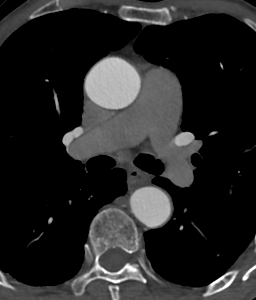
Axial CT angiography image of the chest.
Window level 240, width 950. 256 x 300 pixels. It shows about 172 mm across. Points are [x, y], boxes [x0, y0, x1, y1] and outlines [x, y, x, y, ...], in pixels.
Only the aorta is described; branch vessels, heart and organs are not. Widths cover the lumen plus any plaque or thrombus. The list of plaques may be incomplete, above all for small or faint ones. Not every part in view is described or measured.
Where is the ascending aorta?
[85, 57, 139, 109].
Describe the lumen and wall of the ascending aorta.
Contrast-filled lumen: near 450 HU.
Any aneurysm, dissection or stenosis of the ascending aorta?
Borderline calibre; not dissected or narrowed.
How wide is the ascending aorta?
37 x 35 mm.
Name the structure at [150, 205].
Contrast-filled lumen of the descending thoracic aorta.
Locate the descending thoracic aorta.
[131, 187, 169, 226].
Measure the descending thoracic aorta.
Measuring 28 by 24 mm.
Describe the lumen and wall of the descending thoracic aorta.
Contrast-filled lumen: about 410 HU.
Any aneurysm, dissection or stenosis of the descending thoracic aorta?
Not aneurysmal, dissected or narrowed.